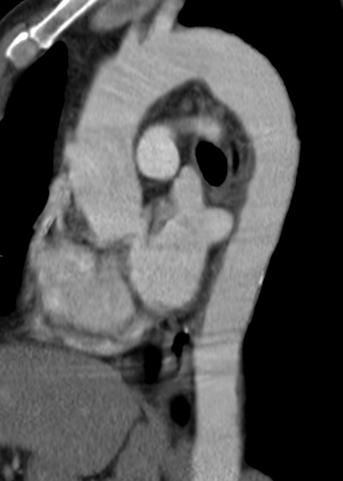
Oblique sagittal (candy-cane) CT angiography reformat of the thoracic aorta.
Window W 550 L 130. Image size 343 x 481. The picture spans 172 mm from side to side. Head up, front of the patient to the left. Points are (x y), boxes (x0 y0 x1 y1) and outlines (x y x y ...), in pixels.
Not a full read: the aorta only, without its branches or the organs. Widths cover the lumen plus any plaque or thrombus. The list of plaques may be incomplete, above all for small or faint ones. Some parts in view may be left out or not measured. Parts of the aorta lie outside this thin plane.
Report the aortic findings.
Aorta from the ascending part to the descending thoracic part (65 23 299 480): no dissection or stenosis seen; the true width is hard to judge on this cut, greatest width here about 32 mm. Non-calcified plaque or thrombus: (237 386); (243 330); (251 152).